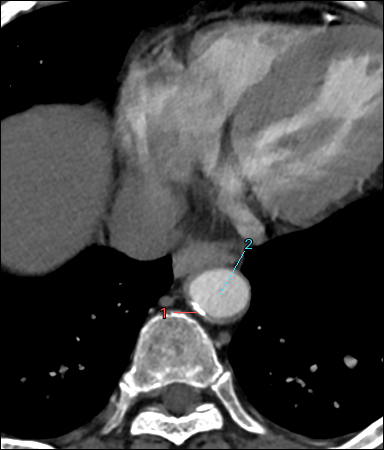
CT angiography of the chest, axial slice.
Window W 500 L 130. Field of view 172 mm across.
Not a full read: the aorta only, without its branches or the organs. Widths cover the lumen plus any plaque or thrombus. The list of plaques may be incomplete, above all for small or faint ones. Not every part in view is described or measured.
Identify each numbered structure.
1. Wall calcification in the descending thoracic aorta.
2. Contrast-filled lumen of the descending thoracic aorta.
No aneurysm, dissection or stenosis here. Atherosclerosis, with aortic wall calcification.